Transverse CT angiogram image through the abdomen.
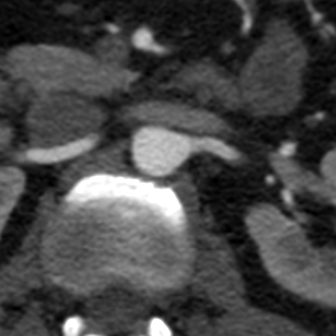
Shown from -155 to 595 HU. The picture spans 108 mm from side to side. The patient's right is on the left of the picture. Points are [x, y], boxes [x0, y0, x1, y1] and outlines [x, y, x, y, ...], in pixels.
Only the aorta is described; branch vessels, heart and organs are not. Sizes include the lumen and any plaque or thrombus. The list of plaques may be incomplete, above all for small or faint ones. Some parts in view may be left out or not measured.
Aorta:
Abdominal aorta [133, 127, 188, 174]: no aneurysm, dissection or stenosis, measuring 18 by 15 mm.
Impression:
No aneurysm, dissection or stenosis here.